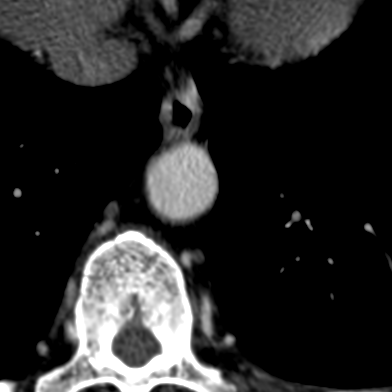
Transverse CT angiogram image through the chest.
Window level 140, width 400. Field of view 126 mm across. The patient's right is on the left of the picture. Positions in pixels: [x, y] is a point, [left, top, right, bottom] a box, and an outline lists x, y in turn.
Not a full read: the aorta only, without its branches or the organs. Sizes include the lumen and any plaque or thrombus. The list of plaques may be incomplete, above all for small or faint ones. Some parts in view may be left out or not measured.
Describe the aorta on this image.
Descending aorta [145, 146, 214, 224]: single lumen, without aneurysm or stenosis, measuring 26 by 23 mm.